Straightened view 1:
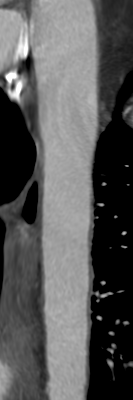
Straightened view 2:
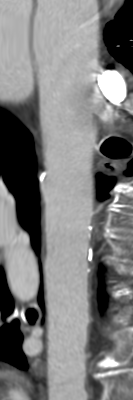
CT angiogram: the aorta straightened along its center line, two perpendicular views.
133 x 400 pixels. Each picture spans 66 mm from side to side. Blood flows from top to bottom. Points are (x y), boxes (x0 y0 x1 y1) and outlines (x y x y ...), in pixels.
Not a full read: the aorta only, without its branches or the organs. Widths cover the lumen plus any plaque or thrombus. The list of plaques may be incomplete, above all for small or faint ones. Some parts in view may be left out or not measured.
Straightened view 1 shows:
Aorta from the ascending part to the descending thoracic part: outline (38 0 90 0 95 18 97 126 89 163 91 322 86 329 82 399 50 399 46 393 50 375 43 312 45 148 32 53 38 32 31 21 38 18 32 16 41 5)
- finding: not aneurysmal, dissected or narrowed
- size: greatest width here about 31 mm
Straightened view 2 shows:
Aorta from the ascending part to the descending thoracic part: outline (39 0 94 0 99 15 97 84 102 100 93 122 96 134 90 165 93 210 91 268 86 276 86 287 91 289 84 345 86 399 49 399 48 392 45 201 39 181 45 151 32 50)
- finding: single lumen, without aneurysm or stenosis
- size: up to about 32 mm wide on this picture
- wall calcification: (42 176); (90 228); (90 257)
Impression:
No aneurysm, dissection or stenosis here. Atherosclerosis, with aortic wall calcification.